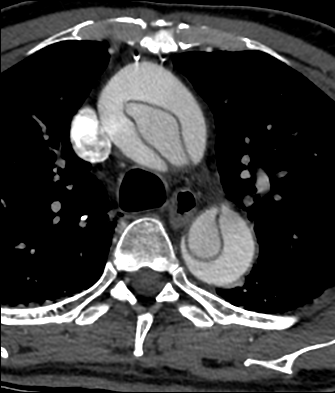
Transverse CT angiogram image through the chest.
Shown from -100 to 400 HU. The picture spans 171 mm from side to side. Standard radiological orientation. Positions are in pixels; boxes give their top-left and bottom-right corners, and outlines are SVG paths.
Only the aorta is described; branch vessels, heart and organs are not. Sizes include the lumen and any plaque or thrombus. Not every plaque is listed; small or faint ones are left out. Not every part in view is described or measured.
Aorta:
Ascending aorta x1=98 y1=60 x2=205 y2=169: aneurysm with dissection, about 47 mm wide, cut at a slant. True lumen: (x=159, y=128), on the left posterior side, about 220 HU. False lumen: (x=147, y=83), around most of the circumference, near 260 HU.
Descending aorta x1=181 y1=207 x2=253 y2=285: dissection, about 38 mm across. True lumen: outline M213 208L216 209L213 226L219 240V249L212 256H198L189 247L190 228L200 215Z, on the right anterior side, near 210 HU. False lumen: (x=235, y=254), on the left posterior side, about 250 HU.
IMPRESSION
Aneurysm with dissection of the ascending aorta. Dissection of the descending aorta. The ascending aorta is involved: Stanford type A.